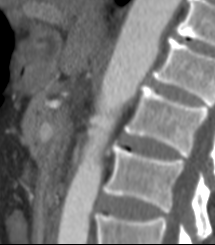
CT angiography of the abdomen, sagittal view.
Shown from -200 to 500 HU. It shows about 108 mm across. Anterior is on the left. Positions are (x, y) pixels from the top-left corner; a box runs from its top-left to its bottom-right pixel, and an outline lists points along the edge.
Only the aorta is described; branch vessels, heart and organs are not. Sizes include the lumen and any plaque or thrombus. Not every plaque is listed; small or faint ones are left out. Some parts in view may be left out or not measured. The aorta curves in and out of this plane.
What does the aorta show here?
[{"segment": "aorta from the descending thoracic part to the abdominal part", "location": "outline (136, 0) (180, 0) (159, 33) (155, 57) (137, 84) (135, 94) (112, 113) (111, 128) (99, 150) (99, 184) (88, 213) (86, 242) (58, 243) (66, 196) (88, 146) (89, 131) (96, 126) (92, 120) (100, 111) (100, 81) (105, 77)", "finding": "no aneurysm, dissection or stenosis", "size": "greatest width here about 20 mm"}]